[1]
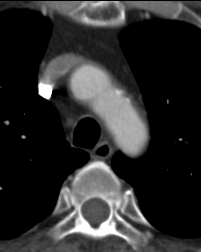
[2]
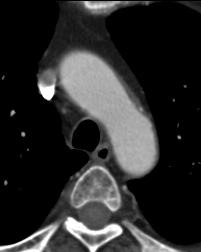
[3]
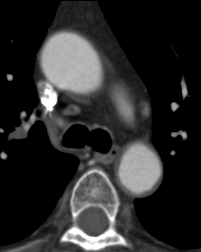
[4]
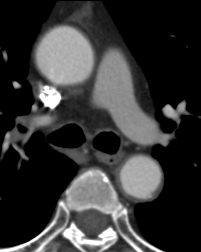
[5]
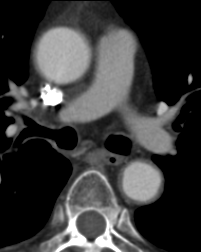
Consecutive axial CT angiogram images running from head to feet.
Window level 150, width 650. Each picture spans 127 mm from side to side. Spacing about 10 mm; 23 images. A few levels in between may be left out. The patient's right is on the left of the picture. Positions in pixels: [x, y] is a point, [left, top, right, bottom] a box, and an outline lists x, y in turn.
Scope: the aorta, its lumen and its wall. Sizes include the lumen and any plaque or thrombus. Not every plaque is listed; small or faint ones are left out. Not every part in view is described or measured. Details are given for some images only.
Image 5. Ascending aorta [36, 27, 89, 83]: slightly wide (borderline), with no dissection or stenosis, diameter about 35 mm. Descending thoracic aorta [119, 158, 163, 202]: not aneurysmal, dissected or narrowed, about 29 mm across. Lumen: [141, 181]. Non-calcified wall material: [150, 162], along the anterior wall.
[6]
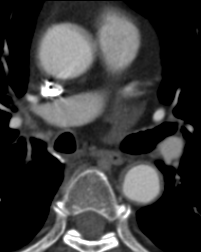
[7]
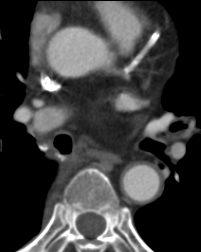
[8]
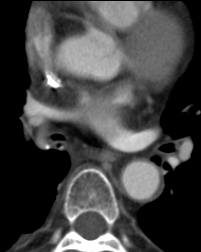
Image 8. Proximal ascending aorta [55, 29, 124, 79]: single lumen, without dissection or stenosis; this cut does not show the true width, short axis about 30 mm (oblique cut). Descending thoracic aorta [119, 159, 163, 203]: single lumen, without aneurysm or stenosis, diameter about 29 mm. Lumen: [140, 180]. Non-calcified wall material: [154, 196], on the posterior side.
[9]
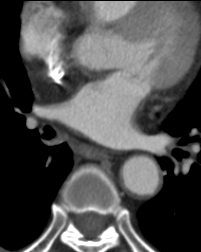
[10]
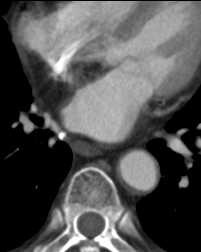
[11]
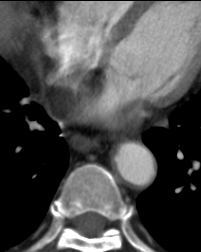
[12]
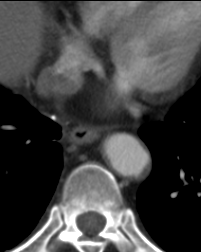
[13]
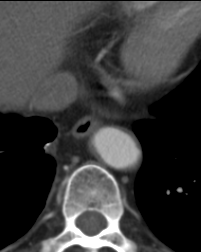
Image 10. Descending thoracic aorta [118, 150, 162, 195]: no aneurysm, dissection or stenosis, about 29 mm across. Lumen: [138, 170]. Non-calcified wall material: [132, 190], on the right posterior side.
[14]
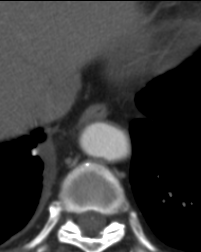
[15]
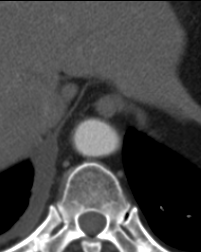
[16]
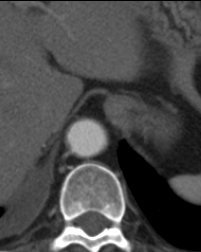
Image 16. Aorta [64, 114, 108, 159]: mildly dilated, about 29 mm across. Lumen: [86, 137]. Non-calcified wall material: [88, 116], along the anterior wall.
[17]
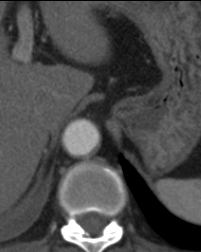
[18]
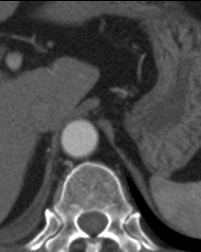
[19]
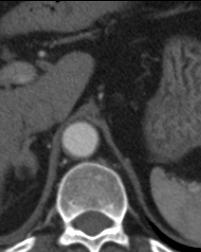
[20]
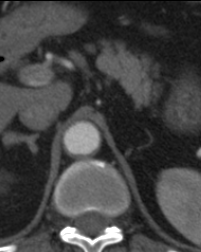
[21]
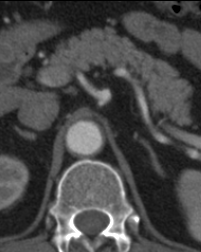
Image 18. Aorta [61, 121, 96, 156]: no aneurysm, dissection or stenosis, about 23 mm across.
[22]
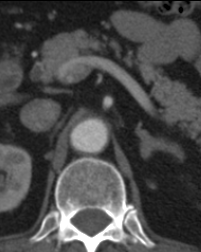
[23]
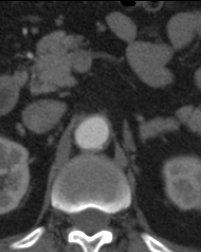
Image 23. Abdominal aorta [75, 116, 108, 148]: single lumen, without aneurysm or stenosis, 23 x 20 mm.
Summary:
Mild dilatation of the descending thoracic aorta, seen from images 3 to 17. Borderline calibre of the ascending aorta, seen from images 3 to 6. No dissection or stenosis on these images. Atherosclerosis, with non-calcified plaque or thrombus.